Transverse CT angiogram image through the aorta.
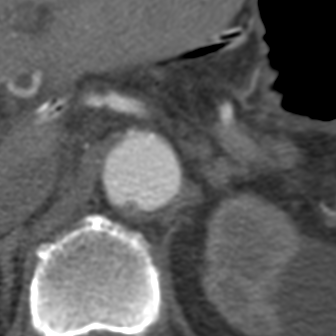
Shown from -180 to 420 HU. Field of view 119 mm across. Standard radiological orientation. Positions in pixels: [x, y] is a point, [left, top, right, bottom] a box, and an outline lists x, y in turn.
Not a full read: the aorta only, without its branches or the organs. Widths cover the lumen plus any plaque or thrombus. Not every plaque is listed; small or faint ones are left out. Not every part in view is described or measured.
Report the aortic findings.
[{"segment": "aorta", "location": "[100, 131, 181, 221]", "finding": "mild dilatation", "size": "diameter about 30 mm", "non-calcified wall material": "[129, 211], along the posterior wall"}]